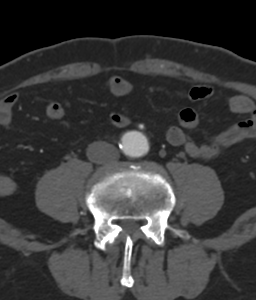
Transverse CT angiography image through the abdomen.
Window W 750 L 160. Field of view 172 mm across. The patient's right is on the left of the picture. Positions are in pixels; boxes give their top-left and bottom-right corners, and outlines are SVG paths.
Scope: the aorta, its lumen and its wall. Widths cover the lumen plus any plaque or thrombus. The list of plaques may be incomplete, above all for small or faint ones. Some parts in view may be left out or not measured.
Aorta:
Abdominal aorta x1=119 y1=132 x2=147 y2=155: single lumen, without aneurysm or stenosis, measuring 19 by 16 mm. Patent lumen: about 300 HU. Calcified plaque: (x=121, y=146), along the right wall.
Summary:
No aneurysm, dissection or stenosis here. Atherosclerosis, with calcified plaque.